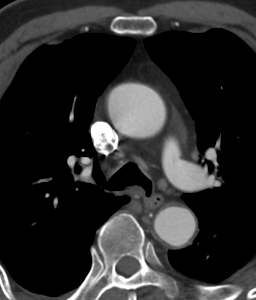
Axial CT angiography image of the chest.
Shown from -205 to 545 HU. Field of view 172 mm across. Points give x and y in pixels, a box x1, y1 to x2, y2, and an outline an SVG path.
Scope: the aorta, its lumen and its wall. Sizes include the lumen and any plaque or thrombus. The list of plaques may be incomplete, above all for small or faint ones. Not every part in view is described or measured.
FINDINGS
Ascending aorta x1=109 y1=84 x2=164 y2=136: slightly wide (borderline), with no dissection or stenosis, diameter about 37 mm.
Descending aorta x1=155 y1=204 x2=194 y2=244: single lumen, without aneurysm or stenosis, 28 x 26 mm. Patent lumen: near 290 HU.
Conclusion:
Borderline calibre of the ascending aorta.